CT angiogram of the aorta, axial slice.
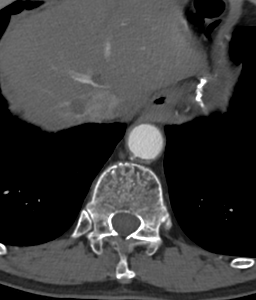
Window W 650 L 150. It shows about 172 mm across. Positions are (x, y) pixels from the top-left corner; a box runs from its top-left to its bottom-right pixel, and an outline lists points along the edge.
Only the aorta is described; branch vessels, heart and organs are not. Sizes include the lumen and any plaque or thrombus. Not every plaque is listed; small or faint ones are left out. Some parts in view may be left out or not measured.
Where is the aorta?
(128, 124)-(162, 162).
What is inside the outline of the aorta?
Contrast-filled lumen: near 310 HU.
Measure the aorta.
26 x 24 mm.
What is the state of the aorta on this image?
Not aneurysmal, dissected or narrowed.